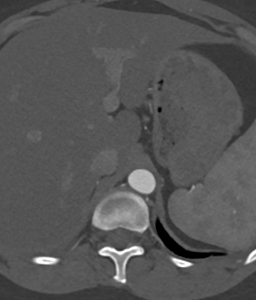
Axial CT angiography image of the aorta.
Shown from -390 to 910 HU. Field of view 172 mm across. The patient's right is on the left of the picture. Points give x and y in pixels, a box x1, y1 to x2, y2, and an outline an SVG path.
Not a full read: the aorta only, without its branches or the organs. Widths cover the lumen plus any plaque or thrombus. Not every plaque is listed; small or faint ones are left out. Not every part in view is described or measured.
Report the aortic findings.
Aorta: x1=129 y1=170 x2=154 y2=192
- finding: normal
- size: about 14 mm wide, cut at a slant
- contrast-filled lumen: about 520 HU